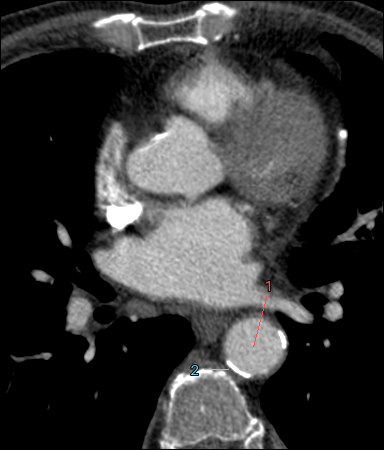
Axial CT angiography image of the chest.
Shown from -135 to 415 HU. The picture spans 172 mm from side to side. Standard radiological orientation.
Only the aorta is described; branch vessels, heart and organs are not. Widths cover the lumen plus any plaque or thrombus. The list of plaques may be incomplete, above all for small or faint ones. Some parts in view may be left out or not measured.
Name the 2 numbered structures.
1. Lumen of the descending aorta.
2. Calcified plaque in the descending aorta.
No aneurysm, dissection or stenosis here. Atherosclerosis, with aortic wall calcification.